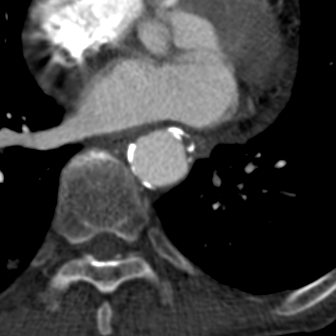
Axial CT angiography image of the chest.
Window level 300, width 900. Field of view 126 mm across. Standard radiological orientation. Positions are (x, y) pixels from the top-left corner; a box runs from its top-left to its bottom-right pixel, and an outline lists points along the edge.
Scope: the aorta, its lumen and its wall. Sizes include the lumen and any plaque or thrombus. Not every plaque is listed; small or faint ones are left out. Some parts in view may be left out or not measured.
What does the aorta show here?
Descending thoracic aorta outline (155, 122) (172, 122) (194, 137) (191, 171) (183, 181) (169, 188) (151, 188) (143, 184) (125, 157) (127, 142) (145, 126): single lumen, without aneurysm or stenosis, 26 x 25 mm. Contrast-filled lumen: (159, 158). Non-calcified wall material: (151, 128), on the right anterior side, near 100 HU. Calcified plaque: (132, 147), on the right side; (133, 168), along the right posterior wall; (147, 184), along the right posterior wall; (176, 130), on the left anterior side.